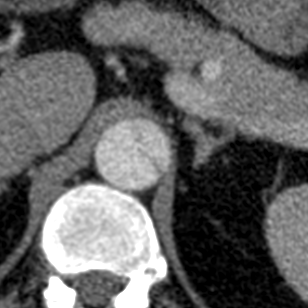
Axial CT angiogram image of the aorta.
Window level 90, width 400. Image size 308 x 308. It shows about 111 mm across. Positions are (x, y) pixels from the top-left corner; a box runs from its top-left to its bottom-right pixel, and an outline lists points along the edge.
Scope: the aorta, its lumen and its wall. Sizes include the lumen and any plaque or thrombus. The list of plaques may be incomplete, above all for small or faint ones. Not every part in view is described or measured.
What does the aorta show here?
[{"segment": "aorta", "location": "(95, 120)-(170, 191)", "finding": "dissection, with two lumens", "size": "diameter about 26 mm", "true lumen": "outline (137, 120) (151, 122) (166, 137) (170, 161) (164, 170) (160, 169) (154, 157) (156, 150) (139, 135) (135, 125), on the left anterior side, near 170 HU", "false lumen": "outline (119, 120) (128, 122) (146, 167) (157, 176) (149, 186) (119, 191) (99, 171) (95, 148) (104, 131), on the right posterior side, about 180 HU"}]